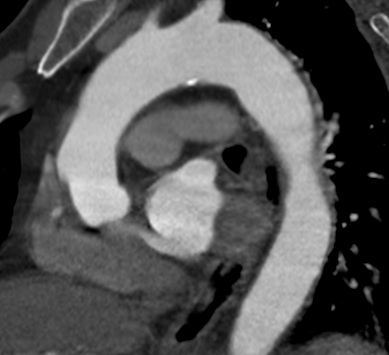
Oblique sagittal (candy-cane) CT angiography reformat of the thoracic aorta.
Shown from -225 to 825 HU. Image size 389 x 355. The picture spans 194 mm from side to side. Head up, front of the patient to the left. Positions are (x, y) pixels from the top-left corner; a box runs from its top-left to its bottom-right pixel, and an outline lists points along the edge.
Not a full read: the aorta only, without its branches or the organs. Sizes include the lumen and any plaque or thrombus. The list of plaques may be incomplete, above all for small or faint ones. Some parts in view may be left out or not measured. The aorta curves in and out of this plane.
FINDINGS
Aorta from the ascending part to the descending thoracic part outline (216, 19) (257, 33) (303, 86) (313, 135) (307, 161) (329, 217) (318, 272) (266, 354) (232, 353) (232, 336) (243, 301) (282, 232) (292, 175) (279, 144) (235, 87) (204, 77) (194, 85) (166, 87) (132, 113) (116, 139) (114, 167) (57, 164) (95, 73) (147, 21) (163, 31) (184, 21): no dissection or stenosis seen; the true width is hard to judge on this cut, up to about 30 mm wide on this picture. Wall calcification: (190, 82).
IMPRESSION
No dissection or stenosis here. Atherosclerosis, with aortic wall calcification.